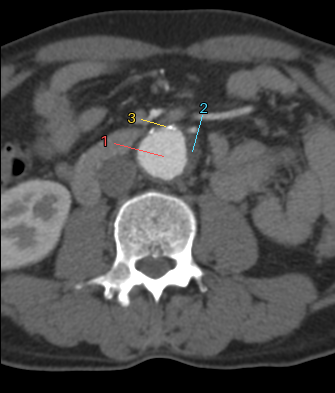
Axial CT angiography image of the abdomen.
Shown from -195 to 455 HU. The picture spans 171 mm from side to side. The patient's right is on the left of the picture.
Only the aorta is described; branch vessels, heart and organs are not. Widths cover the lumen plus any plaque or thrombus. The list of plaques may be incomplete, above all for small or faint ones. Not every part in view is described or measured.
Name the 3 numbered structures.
1. Lumen of the abdominal aorta.
2. Non-calcified plaque or thrombus in the abdominal aorta.
3. Calcified plaque in the abdominal aorta.
Aneurysm of the abdominal aorta. Calcified and non-calcified wall material.